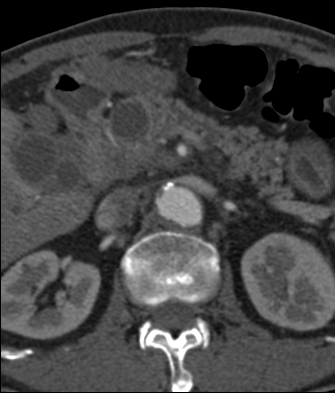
CT angiography of the abdomen, axial slice.
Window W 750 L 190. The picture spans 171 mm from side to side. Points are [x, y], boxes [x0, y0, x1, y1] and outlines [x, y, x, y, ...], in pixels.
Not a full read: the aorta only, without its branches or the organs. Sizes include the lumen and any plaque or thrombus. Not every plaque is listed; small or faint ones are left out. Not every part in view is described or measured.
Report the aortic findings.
Abdominal aorta [155, 182, 205, 231]: single lumen, without aneurysm or stenosis, about 22 mm wide, cut at a slant. Contrast-filled lumen: outline [180, 187, 188, 190, 199, 205, 201, 217, 197, 223, 186, 223, 183, 226, 160, 213, 157, 202, 159, 199, 167, 191], near 280 HU. Non-calcified wall material: outline [199, 200, 205, 207, 205, 216, 202, 218, 202, 223, 194, 230, 171, 230, 165, 227, 157, 216, 159, 213, 183, 227, 187, 224, 197, 224, 202, 217], on the posterior side. Wall calcification: [170, 184], along the right anterior wall.